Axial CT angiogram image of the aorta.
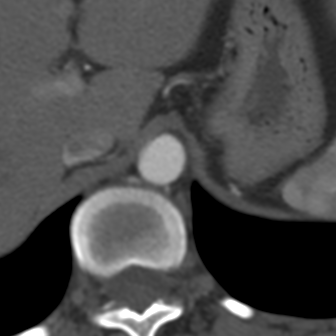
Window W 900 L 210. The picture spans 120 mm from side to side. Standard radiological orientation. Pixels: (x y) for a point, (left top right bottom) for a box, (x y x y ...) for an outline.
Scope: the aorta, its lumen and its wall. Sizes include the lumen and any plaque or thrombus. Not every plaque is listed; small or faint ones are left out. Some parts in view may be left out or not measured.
Aorta:
Aorta (142 137 180 181): normal, 17 x 14 mm.
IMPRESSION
Normal aorta here.